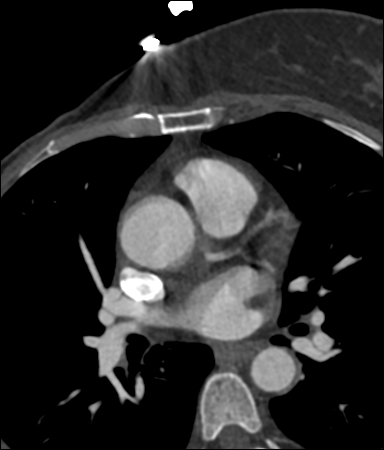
CT angiography of the chest, axial slice.
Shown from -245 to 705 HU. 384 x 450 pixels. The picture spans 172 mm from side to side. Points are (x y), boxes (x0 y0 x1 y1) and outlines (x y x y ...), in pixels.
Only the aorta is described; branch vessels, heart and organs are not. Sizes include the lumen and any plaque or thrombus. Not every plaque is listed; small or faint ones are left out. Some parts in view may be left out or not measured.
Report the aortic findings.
Proximal ascending aorta (122 197 194 267): no aneurysm, dissection or stenosis, measuring 33 by 32 mm.
Descending thoracic aorta (252 348 294 390): unremarkable, measuring 20 by 19 mm.